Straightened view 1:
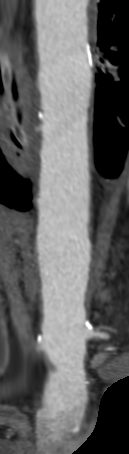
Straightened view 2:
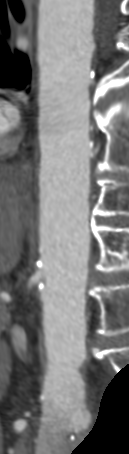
CT angiogram: the aorta straightened along its center line, two perpendicular views.
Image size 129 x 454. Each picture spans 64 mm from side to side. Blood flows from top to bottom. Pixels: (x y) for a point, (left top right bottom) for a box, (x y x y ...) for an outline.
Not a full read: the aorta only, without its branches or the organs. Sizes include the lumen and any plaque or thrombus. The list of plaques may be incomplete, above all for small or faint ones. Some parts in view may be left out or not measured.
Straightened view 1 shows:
Aorta from the descending thoracic part to the abdominal part: (33 0 97 453)
- finding: mild dilatation in the abdominal part
- non-calcified plaque or thrombus: outline (85 426 92 426 93 429 71 453 50 453 47 449 45 453 38 453 39 446 65 443 64 437 67 438 69 433 75 434 78 430 82 431); (90 133); outline (89 0 94 0 96 3 96 18 92 22 95 24 96 32 94 52 88 40)
- calcified plaque: (39 338); (89 54)
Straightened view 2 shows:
Aorta from the descending thoracic part to the abdominal part: (31 0 98 453)
- finding: mild dilatation in the abdominal part
- non-calcified plaque or thrombus: (35 132); (67 447)
- calcified plaque: (39 264); (90 144); (92 74)
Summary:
Mild dilatation of the abdominal aorta. Atherosclerosis, with calcified and non-calcified wall material.